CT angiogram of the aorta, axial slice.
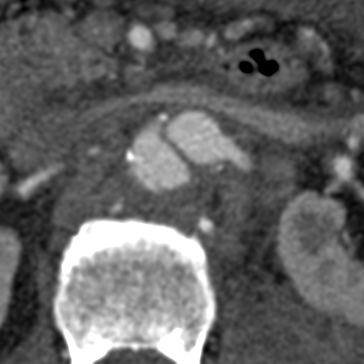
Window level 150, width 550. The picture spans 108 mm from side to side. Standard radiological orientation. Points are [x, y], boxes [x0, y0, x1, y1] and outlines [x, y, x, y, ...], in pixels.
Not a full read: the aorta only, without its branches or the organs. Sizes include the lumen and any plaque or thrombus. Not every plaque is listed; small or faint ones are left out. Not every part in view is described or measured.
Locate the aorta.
[124, 112, 224, 199].
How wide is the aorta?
Measuring 30 by 24 mm.
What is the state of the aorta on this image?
Dissection.
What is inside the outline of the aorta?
True lumen: outline [185, 112, 201, 112, 217, 126, 224, 137, 222, 158, 197, 163, 171, 139, 169, 124], on the left anterior side. False lumen: outline [151, 126, 158, 128, 157, 136, 186, 167, 187, 181, 159, 188, 136, 168, 135, 140], on the right side, near 240 HU. Non-calcified wall material: [162, 133], on the right anterior side; outline [170, 141, 196, 164, 213, 163, 208, 178, 181, 199, 154, 195, 158, 189, 172, 189, 189, 181, 187, 167, 169, 146], along the left posterior wall. Calcified plaque: [130, 156], along the right wall.